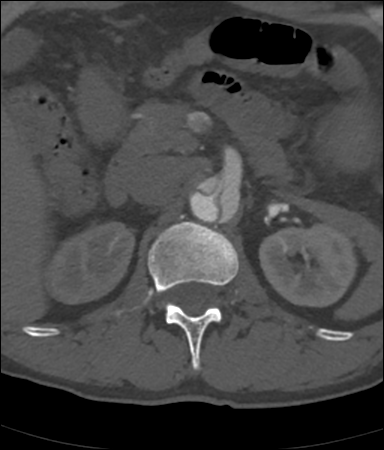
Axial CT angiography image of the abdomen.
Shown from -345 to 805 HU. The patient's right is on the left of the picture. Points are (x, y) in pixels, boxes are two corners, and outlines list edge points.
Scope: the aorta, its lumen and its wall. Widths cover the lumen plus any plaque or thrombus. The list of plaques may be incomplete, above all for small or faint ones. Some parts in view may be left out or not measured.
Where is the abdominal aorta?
(191, 167)-(240, 225).
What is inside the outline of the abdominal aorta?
True lumen: outline (195, 192) (208, 194) (215, 201) (218, 206) (218, 217) (214, 221) (203, 221) (194, 214) (191, 195), on the right posterior side. False lumen: (229, 189), on the left anterior side, about 280 HU.
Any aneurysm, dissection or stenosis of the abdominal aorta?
Dissected, with a true and a false lumen.